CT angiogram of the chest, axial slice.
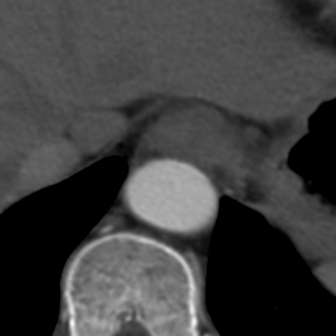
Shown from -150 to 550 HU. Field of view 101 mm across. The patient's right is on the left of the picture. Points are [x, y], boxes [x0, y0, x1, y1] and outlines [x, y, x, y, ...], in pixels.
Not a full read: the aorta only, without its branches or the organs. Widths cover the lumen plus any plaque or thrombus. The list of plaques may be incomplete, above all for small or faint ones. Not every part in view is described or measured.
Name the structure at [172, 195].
Contrast-filled lumen of the descending aorta.
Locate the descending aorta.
[128, 161, 214, 230].
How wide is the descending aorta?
About 20 mm wide, cut at a slant.
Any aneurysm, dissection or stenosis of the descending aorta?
Unremarkable.
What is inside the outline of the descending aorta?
Contrast-filled lumen: near 310 HU.